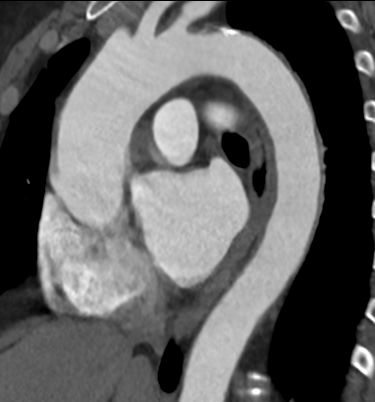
CT angiography, oblique sagittal view along the aortic arch.
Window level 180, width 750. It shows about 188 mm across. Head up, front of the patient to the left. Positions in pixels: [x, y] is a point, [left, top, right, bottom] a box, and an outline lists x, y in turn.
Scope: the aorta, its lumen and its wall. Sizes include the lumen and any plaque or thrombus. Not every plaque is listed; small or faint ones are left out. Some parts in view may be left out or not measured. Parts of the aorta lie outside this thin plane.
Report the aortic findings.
[{"segment": "aorta from the ascending part to the diaphragm", "location": "outline [174, 10, 182, 11, 178, 20, 226, 24, 277, 52, 302, 84, 320, 136, 314, 234, 251, 330, 223, 401, 179, 400, 194, 343, 257, 253, 276, 203, 274, 142, 259, 110, 232, 79, 199, 73, 144, 110, 128, 151, 56, 151, 60, 114, 108, 38, 163, 26]", "finding": "borderline calibre in the ascending part; not dissected or narrowed", "size": "greatest width here about 37 mm", "non-calcified wall material": "outline [174, 10, 182, 12, 167, 29, 155, 35, 155, 29, 163, 26]; outline [204, 22, 219, 22, 225, 27, 211, 33, 203, 30, 193, 33, 187, 30, 190, 24]; [318, 139]", "calcified plaque": "[231, 32]"}]